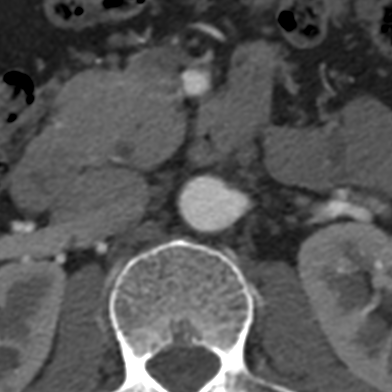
Axial CT angiography image of the abdomen.
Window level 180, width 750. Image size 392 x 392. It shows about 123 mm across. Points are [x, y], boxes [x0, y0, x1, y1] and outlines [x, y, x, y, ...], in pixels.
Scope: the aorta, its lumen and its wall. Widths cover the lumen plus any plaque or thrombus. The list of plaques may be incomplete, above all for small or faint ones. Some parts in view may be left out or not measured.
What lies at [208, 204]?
Patent lumen of the abdominal aorta.
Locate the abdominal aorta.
[182, 177, 242, 229].
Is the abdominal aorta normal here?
Unremarkable.
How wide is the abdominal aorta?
Measuring 19 by 16 mm.
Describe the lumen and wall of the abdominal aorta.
Patent lumen: about 310 HU.